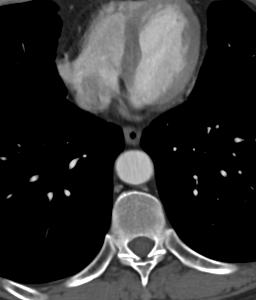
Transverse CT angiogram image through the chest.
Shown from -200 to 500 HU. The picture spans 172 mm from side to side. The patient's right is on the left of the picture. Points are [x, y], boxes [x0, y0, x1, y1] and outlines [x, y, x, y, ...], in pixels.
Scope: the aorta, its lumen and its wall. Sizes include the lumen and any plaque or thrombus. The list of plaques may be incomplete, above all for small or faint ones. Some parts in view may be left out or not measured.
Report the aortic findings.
[{"segment": "descending thoracic aorta", "location": "[116, 150, 152, 184]", "finding": "no aneurysm, dissection or stenosis", "size": "about 24 mm across", "lumen": "about 290 HU"}]